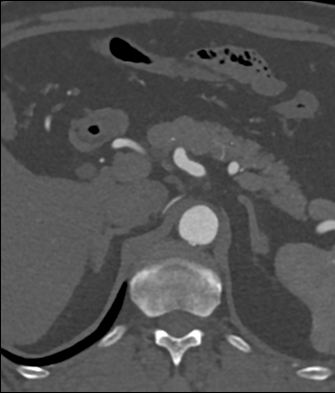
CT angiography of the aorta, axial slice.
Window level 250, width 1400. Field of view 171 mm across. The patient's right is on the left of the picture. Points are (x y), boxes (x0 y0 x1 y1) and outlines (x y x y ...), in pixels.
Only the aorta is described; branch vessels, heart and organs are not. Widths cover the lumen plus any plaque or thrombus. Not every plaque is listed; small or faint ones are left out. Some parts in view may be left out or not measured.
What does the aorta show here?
Aorta: (179 206 216 243)
- finding: single lumen, without aneurysm or stenosis
- size: about 20 mm across